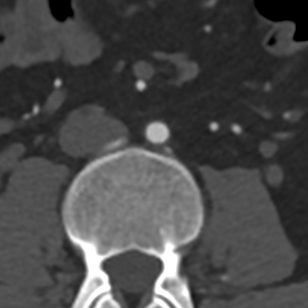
Transverse CT angiogram image through the abdomen.
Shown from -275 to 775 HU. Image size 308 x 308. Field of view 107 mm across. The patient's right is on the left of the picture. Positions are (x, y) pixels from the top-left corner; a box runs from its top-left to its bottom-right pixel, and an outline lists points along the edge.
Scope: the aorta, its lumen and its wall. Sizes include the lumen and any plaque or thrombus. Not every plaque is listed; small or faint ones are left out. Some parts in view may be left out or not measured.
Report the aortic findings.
Abdominal aorta: outline (152, 124) (162, 124) (166, 128) (162, 140) (152, 140) (148, 136)
- finding: unremarkable
- size: 7 x 6 mm